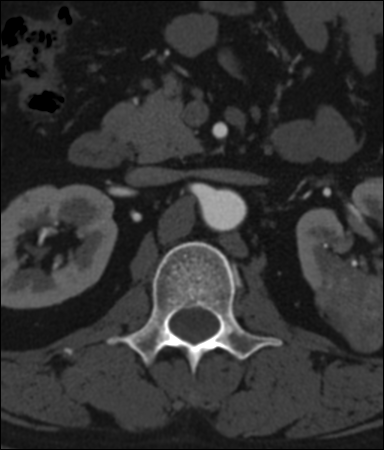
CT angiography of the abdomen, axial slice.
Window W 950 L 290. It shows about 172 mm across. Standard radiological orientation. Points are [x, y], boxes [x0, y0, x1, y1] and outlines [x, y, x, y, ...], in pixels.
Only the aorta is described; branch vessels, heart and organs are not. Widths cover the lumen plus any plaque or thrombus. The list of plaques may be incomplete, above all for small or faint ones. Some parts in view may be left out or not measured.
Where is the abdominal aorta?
Outline [210, 191, 229, 191, 243, 202, 242, 218, 233, 227, 216, 228, 207, 222, 201, 198].
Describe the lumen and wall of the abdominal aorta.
Contrast-filled lumen: about 420 HU.
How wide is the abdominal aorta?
Measuring 20 by 17 mm.
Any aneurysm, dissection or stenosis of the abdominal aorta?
Not aneurysmal, dissected or narrowed.